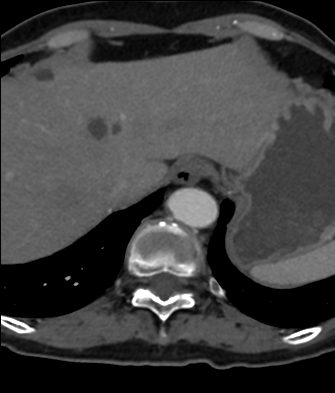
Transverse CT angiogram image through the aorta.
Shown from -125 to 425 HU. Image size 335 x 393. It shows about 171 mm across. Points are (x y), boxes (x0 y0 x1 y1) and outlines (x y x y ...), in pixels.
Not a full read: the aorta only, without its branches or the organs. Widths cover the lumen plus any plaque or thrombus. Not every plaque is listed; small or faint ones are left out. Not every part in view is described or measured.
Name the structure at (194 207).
Contrast-filled lumen of the aorta.
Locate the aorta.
(169 189 216 226).
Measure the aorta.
About 19 mm wide, cut at a slant.
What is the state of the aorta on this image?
No aneurysm, dissection or stenosis.
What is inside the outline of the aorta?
Contrast-filled lumen: about 230 HU.